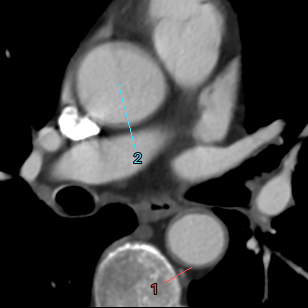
Axial CT angiogram image of the chest.
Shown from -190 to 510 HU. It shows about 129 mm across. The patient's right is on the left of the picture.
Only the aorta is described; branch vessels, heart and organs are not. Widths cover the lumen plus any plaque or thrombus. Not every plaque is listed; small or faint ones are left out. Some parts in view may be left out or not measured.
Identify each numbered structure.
1. Non-calcified plaque or thrombus in the descending aorta.
2. Lumen of the proximal ascending aorta.
Borderline calibre of the proximal ascending aorta. Atherosclerosis, with non-calcified plaque or thrombus.